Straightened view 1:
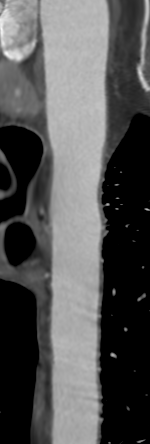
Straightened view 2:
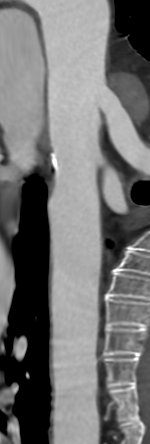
Straightened (curved planar) CT angiogram reformats of the aorta in two planes at right angles.
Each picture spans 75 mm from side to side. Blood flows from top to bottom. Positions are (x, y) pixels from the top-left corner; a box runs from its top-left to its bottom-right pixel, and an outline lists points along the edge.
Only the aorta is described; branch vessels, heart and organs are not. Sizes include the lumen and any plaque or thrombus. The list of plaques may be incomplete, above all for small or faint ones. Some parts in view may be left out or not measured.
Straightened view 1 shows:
Aorta from the ascending part to the descending thoracic part (40, 0)-(108, 443): single lumen, without aneurysm or stenosis, up to about 32 mm wide on this picture.
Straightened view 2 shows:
Aorta from the ascending part to the descending thoracic part outline (24, 0) (105, 0) (107, 5) (103, 80) (108, 95) (97, 130) (100, 160) (95, 163) (93, 173) (100, 249) (93, 390) (96, 443) (55, 443) (56, 347) (51, 307) (55, 255) (49, 199) (56, 182) (49, 163) (53, 149) (47, 121) (50, 72) (41, 16): no aneurysm, dissection or stenosis, up to about 31 mm wide on this picture. Calcified plaque: (54, 161).
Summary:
No aneurysm, dissection or stenosis here. Atherosclerosis, with aortic wall calcification.